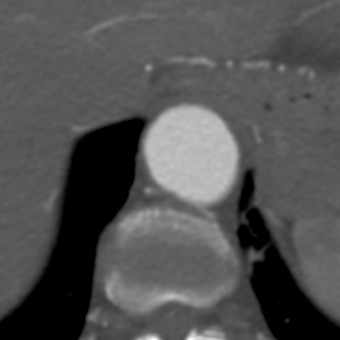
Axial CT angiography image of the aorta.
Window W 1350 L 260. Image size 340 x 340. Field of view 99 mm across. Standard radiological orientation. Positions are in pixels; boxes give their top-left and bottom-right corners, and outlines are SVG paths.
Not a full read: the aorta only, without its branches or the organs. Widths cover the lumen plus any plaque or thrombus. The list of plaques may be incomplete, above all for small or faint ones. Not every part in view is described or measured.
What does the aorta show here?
Aorta x1=144 y1=106 x2=235 y2=202: wider than usual, measuring 29 by 26 mm.